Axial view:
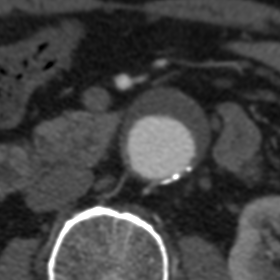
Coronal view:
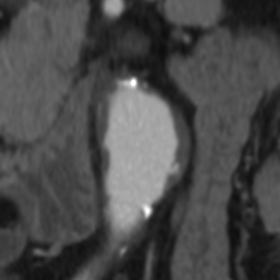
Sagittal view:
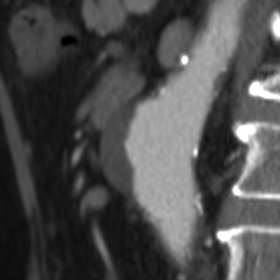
Enlarged CT angiography views of one spot on the aorta in three planes.
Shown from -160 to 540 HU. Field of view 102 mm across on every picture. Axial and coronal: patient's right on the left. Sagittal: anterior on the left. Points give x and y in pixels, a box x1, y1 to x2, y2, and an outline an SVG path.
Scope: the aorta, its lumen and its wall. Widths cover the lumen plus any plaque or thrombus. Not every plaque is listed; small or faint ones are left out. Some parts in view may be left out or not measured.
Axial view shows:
Abdominal aorta x1=122 y1=92 x2=208 y2=182: aneurysmal dilatation, diameter about 32 mm. Patent lumen: outline M145 116H167L180 122L189 132L193 140V155L182 163L180 170H173L168 175L156 172L149 178L132 168L128 137L135 122Z, on the right posterior side, near 290 HU. Non-calcified plaque or thrombus: (x=175, y=108), along the left anterior wall, about 40 HU. Wall calcification: (x=175, y=176), along the posterior wall.
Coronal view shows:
Abdominal aorta x1=98 y1=92 x2=189 y2=232: aneurysmal, up to about 29 mm wide on this picture. Patent lumen: (x=139, y=160). Non-calcified plaque or thrombus: (x=104, y=117); (x=183, y=146). Wall calcification: (x=147, y=210).
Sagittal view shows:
Abdominal aorta outline M220 0H245L241 1L237 49L231 51L225 68L218 73L210 101H147L151 95L159 93L160 85H166L172 76L185 69L182 56L192 51L198 38L207 30L212 7Z: no aneurysm, dissection or stenosis, cut off-center by this plane. Wall calcification: (x=184, y=59).
Abdominal aorta x1=101 y1=101 x2=210 y2=254: aneurysmal dilatation, greatest width here about 31 mm. Patent lumen: (x=160, y=147). Non-calcified plaque or thrombus: (x=114, y=154); (x=199, y=221). Wall calcification: (x=195, y=151).
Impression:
Aneurysm of the abdominal aorta. Calcified and non-calcified wall material.